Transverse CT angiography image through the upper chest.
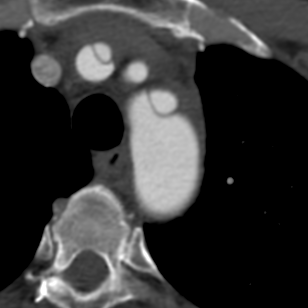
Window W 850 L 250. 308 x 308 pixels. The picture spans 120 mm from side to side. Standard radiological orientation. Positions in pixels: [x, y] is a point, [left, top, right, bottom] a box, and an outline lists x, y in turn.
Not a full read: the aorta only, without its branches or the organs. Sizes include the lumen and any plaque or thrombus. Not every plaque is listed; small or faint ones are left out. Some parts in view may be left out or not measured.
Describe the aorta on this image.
Aortic arch [129, 81, 204, 213]: dissection, with two lumens, cut lengthwise, about 28 mm wide. True lumen: outline [154, 90, 173, 95, 177, 101, 175, 108, 168, 113, 154, 108, 148, 95], near 470 HU. False lumen: outline [143, 92, 147, 93, 154, 109, 182, 116, 196, 135, 197, 175, 194, 189, 176, 210, 166, 213, 149, 210, 136, 192, 129, 106], near 460 HU. Non-calcified wall material: outline [165, 81, 184, 87, 194, 97, 203, 136, 204, 163, 201, 170, 198, 169, 197, 135, 192, 125, 182, 115, 173, 112, 178, 104, 176, 97, 170, 91, 155, 88], about 60 HU.